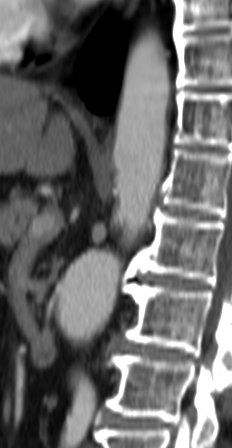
CT angiogram of the abdomen, sagittal view.
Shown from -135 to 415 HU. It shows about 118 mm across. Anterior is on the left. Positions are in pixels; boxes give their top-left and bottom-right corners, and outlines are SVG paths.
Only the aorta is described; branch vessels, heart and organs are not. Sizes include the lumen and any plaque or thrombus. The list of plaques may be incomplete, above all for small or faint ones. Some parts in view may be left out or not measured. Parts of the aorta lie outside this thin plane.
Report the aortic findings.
Aorta from the diaphragm to the abdominal part x1=113 y1=40 x2=169 y2=230: single lumen, without aneurysm or stenosis, up to about 24 mm wide on this picture.
Abdominal aorta x1=56 y1=250 x2=120 y2=338: aneurysmal, cut off-center by this plane.